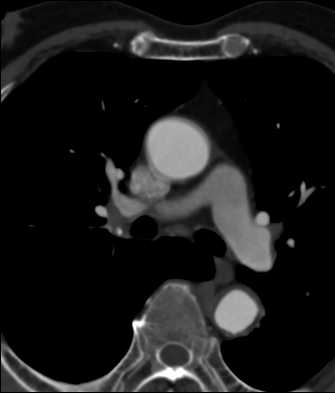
Transverse CT angiography image through the chest.
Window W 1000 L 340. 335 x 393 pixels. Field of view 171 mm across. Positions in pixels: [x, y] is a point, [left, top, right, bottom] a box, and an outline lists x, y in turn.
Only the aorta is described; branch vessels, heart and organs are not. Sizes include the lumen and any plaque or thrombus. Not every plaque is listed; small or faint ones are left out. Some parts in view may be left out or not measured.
FINDINGS
Ascending aorta [147, 118, 209, 181]: single lumen, without aneurysm or stenosis, about 33 mm across. Lumen: near 490 HU.
Descending aorta [215, 290, 257, 333]: no aneurysm, dissection or stenosis, measuring 23 by 20 mm.
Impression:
No aneurysm, dissection or stenosis here.